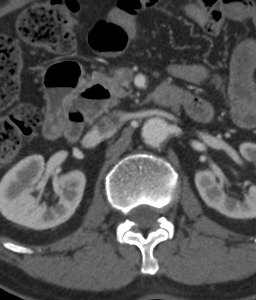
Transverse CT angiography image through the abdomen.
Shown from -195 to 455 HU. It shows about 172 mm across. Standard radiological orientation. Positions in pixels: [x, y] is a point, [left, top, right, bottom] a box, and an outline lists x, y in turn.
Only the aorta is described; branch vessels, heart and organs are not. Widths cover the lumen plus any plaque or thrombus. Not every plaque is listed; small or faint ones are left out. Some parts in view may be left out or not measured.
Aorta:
Abdominal aorta [142, 118, 171, 148]: no aneurysm, dissection or stenosis, diameter about 20 mm. Lumen: near 240 HU.
Conclusion:
No aneurysm, dissection or stenosis here.